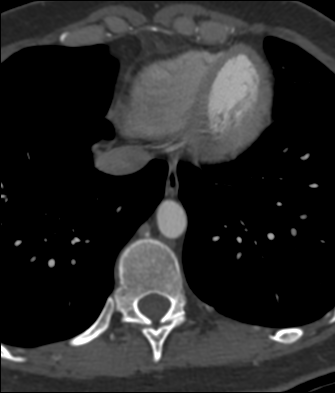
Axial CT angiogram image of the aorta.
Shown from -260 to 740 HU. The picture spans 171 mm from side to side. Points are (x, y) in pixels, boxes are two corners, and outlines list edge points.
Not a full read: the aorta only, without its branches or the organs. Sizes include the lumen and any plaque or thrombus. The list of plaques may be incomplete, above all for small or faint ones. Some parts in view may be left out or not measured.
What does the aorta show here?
Aorta (157, 200)-(185, 237): unremarkable, about 15 mm wide, cut at a slant. Lumen: near 350 HU.